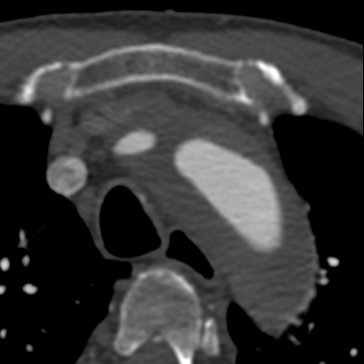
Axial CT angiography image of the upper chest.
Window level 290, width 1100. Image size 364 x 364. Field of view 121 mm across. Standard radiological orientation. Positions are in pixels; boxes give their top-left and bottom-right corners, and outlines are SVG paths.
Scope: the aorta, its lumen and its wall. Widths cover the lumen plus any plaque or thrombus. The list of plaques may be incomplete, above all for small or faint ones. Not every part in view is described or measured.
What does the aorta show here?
Aortic arch outline M153 102L239 126L259 138L280 159L301 190L319 244L321 268L315 286L286 321H270L252 307L193 234L173 218L171 198L149 174L131 172L116 151L120 137L118 119Z: non-enhancing wall thickening beside a narrowed lumen, seen along its length, about 38 mm in width. Contrast-filled lumen: (x=240, y=191), taking 30% of the vessel's area. Wall thickening: (x=276, y=284).